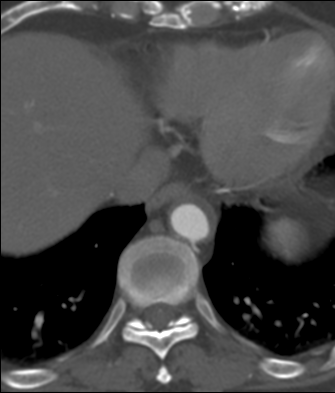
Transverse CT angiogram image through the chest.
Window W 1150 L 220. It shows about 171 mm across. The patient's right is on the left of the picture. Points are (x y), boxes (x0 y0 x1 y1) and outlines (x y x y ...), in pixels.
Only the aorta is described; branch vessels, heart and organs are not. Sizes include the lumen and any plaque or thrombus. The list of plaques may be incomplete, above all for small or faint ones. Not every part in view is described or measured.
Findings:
Descending thoracic aorta (172 204 207 240): no aneurysm, dissection or stenosis, 21 x 17 mm.
Impression:
No aneurysm, dissection or stenosis here.